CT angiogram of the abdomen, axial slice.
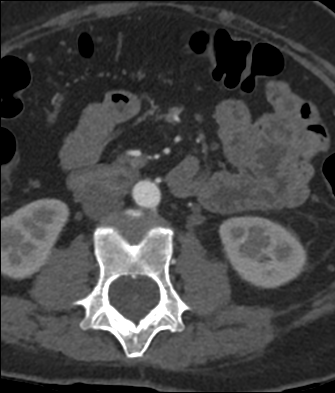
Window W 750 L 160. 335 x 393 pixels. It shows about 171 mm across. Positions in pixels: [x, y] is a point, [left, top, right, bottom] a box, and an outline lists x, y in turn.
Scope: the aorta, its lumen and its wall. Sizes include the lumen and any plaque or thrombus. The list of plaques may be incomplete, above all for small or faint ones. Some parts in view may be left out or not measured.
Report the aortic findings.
Abdominal aorta outline [140, 181, 150, 181, 158, 188, 159, 201, 154, 207, 140, 206, 135, 201, 132, 189]: no aneurysm, dissection or stenosis, 15 x 13 mm. Contrast-filled lumen: about 320 HU.